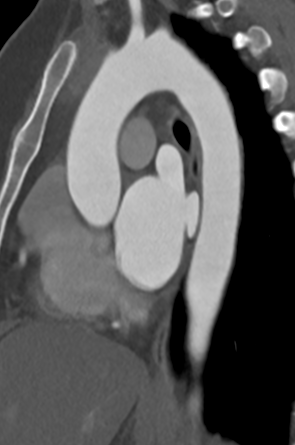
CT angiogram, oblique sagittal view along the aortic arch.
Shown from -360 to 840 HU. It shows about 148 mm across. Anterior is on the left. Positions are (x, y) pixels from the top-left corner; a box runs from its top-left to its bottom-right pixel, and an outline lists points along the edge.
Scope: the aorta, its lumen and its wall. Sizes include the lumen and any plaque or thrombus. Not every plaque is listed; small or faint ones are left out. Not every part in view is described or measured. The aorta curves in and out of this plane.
FINDINGS
Aorta from the ascending part to the descending thoracic part outline (164, 30) (215, 81) (238, 155) (229, 265) (202, 349) (195, 353) (189, 280) (204, 216) (204, 153) (178, 93) (152, 88) (121, 119) (114, 142) (118, 196) (108, 220) (88, 220) (69, 188) (70, 137) (100, 69) (129, 37): normal, up to about 26 mm wide on this picture.
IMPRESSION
Normal aorta here.